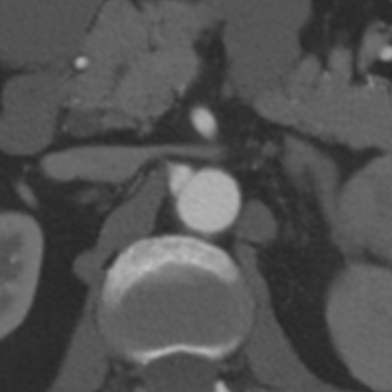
CT angiography of the aorta, axial slice.
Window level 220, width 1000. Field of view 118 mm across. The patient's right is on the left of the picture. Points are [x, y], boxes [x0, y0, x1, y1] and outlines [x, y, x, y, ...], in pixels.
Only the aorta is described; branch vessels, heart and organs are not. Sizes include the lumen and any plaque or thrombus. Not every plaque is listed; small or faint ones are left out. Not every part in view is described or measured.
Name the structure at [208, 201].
Contrast-filled lumen of the aorta.
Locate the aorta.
Outline [203, 169, 222, 171, 238, 190, 238, 211, 233, 221, 213, 232, 190, 228, 176, 207, 176, 189, 192, 171].
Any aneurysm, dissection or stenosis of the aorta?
Single lumen, without aneurysm or stenosis.
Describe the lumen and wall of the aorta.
Contrast-filled lumen: about 390 HU.
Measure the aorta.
Diameter about 19 mm.